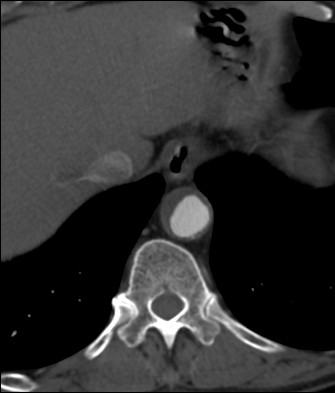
CT angiography of the chest, axial slice.
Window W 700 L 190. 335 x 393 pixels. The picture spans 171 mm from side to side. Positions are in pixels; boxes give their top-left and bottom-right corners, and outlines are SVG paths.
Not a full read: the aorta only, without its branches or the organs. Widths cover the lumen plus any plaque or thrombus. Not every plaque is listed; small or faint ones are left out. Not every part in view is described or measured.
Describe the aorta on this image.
[{"segment": "descending thoracic aorta", "location": "x1=161 y1=189 x2=209 y2=239", "finding": "single lumen, without aneurysm or stenosis", "size": "about 26 mm across", "contrast-filled lumen": "outline M190 195L197 197L206 206L209 211V219L193 235L179 236L173 232L170 218L176 207Z, about 300 HU", "non-calcified plaque or thrombus": "outline M179 189L193 190L195 193L183 197L173 210L169 218L172 231L170 233L162 224V202L170 193Z, on the right anterior side, near 10 HU"}]